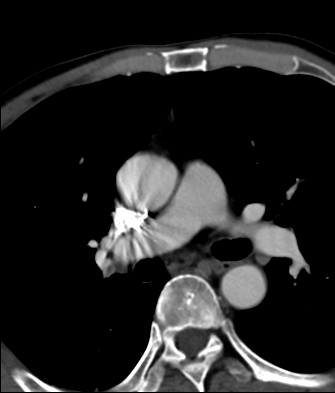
CT angiography of the chest, axial slice.
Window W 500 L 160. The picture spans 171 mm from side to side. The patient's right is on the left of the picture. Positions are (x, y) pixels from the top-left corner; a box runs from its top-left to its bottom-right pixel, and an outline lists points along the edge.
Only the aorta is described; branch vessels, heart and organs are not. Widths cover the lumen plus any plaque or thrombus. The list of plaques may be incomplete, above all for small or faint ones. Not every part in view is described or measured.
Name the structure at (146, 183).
Lumen of the ascending aorta.
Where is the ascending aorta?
(118, 157)-(175, 209).
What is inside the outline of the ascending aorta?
Lumen: near 250 HU.
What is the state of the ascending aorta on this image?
Not aneurysmal, dissected or narrowed.
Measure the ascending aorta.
About 28 mm across.
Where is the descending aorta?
(221, 265)-(264, 307).
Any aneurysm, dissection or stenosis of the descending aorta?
No aneurysm, dissection or stenosis.
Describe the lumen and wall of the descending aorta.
Lumen: about 240 HU.
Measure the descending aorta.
Diameter about 22 mm.